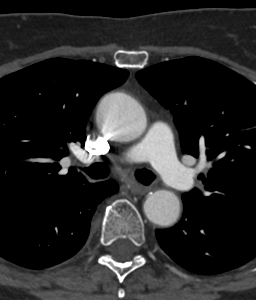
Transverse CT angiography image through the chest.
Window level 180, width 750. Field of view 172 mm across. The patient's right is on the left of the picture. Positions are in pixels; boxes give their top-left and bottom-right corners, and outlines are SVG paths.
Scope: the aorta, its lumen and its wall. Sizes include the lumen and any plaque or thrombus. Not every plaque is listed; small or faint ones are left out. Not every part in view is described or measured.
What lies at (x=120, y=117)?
Patent lumen of the ascending aorta.
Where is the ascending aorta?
x1=97 y1=92 x2=146 y2=141.
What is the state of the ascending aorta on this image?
No aneurysm, dissection or stenosis.
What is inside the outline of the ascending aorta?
Patent lumen: near 350 HU.
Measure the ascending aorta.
Diameter about 34 mm.
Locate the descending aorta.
x1=144 y1=190 x2=179 y2=225.
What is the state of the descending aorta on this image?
No aneurysm, dissection or stenosis.
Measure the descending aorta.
Diameter about 25 mm.
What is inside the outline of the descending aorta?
Patent lumen: near 320 HU.